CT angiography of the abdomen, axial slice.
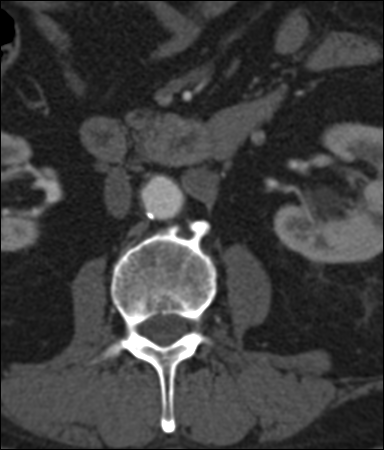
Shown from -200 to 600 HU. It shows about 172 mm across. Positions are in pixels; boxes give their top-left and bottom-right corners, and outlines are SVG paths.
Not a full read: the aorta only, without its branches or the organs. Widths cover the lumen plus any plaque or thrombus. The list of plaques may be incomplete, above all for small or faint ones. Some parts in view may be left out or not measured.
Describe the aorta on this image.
Abdominal aorta: x1=140 y1=176 x2=183 y2=219
- finding: no aneurysm, dissection or stenosis
- size: measuring 21 by 18 mm
- calcified plaque: (x=150, y=215), on the right posterior side